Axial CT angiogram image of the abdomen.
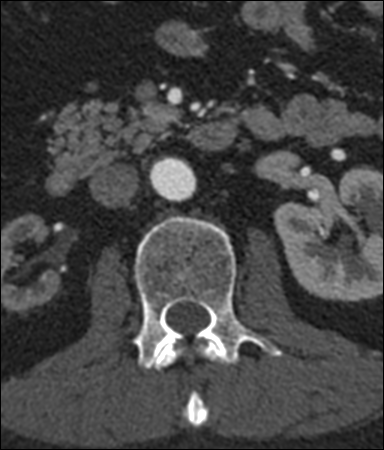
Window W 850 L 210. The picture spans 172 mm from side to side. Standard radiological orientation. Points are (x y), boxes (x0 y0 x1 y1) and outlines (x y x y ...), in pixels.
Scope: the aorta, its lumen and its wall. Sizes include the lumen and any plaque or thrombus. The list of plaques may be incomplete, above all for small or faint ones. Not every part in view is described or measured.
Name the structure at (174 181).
Patent lumen of the abdominal aorta.
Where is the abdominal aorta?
Outline (165 159 182 162 191 171 194 188 185 197 168 198 155 187 152 179 153 168).
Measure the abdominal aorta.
Short axis about 17 mm (oblique cut).
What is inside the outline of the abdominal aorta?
Patent lumen: near 430 HU.
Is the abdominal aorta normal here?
Not aneurysmal, dissected or narrowed.